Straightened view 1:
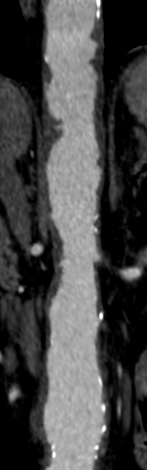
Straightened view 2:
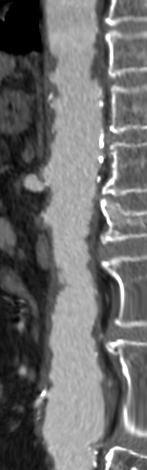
Straightened (curved planar) CT angiography reformats of the aorta in two planes at right angles.
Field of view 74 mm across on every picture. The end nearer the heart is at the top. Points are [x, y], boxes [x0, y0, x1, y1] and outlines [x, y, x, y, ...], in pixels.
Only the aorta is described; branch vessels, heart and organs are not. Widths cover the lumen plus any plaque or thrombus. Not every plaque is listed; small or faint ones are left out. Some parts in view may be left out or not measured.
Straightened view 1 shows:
Aorta from the descending thoracic part to the abdominal part [42, 0, 104, 360]: wider than usual near the diaphragm and in the abdominal part, greatest width here about 29 mm. Non-calcified plaque or thrombus: outline [46, 110, 49, 110, 59, 121, 56, 127, 58, 129, 61, 127, 62, 131, 61, 136, 50, 150, 48, 161, 44, 163]; outline [49, 218, 55, 224, 62, 242, 63, 259, 59, 263, 61, 282, 55, 296, 51, 298, 49, 308, 46, 308, 47, 292, 55, 270]; outline [96, 18, 101, 20, 100, 32, 104, 47, 100, 61, 103, 71, 101, 76, 103, 82, 101, 87, 102, 111, 100, 113, 103, 120, 101, 125, 104, 139, 101, 152, 98, 150, 93, 117, 97, 78, 90, 64, 97, 44, 91, 39, 91, 31]. Calcified plaque: [98, 0]; [101, 315].
Abdominal aorta [31, 346, 111, 469]: aneurysmal, up to about 37 mm wide on this picture. Non-calcified plaque or thrombus: outline [44, 375, 48, 377, 48, 390, 43, 409, 43, 428, 46, 441, 50, 446, 49, 451, 43, 449, 42, 441, 38, 441, 31, 419, 37, 408, 35, 405, 39, 398, 38, 394, 41, 391]; [105, 394]; [107, 414]. Calcified plaque: [103, 408]; [103, 428].
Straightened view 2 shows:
Aorta from the descending thoracic part to the abdominal part [42, 0, 105, 360]: mild dilatation near the diaphragm and in the abdominal part, greatest width here about 29 mm. Non-calcified plaque or thrombus: [93, 230]; [97, 70]. Calcified plaque: [101, 144]; [101, 159].
Abdominal aorta [35, 348, 111, 469]: aneurysmal dilatation, up to about 35 mm wide on this picture. Non-calcified plaque or thrombus: [40, 423]; [46, 370]. Calcified plaque: [43, 393].
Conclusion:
Mild dilatation of the aorta. Aneurysm of the abdominal aorta. Calcified plaque and non-calcified plaque or thrombus.